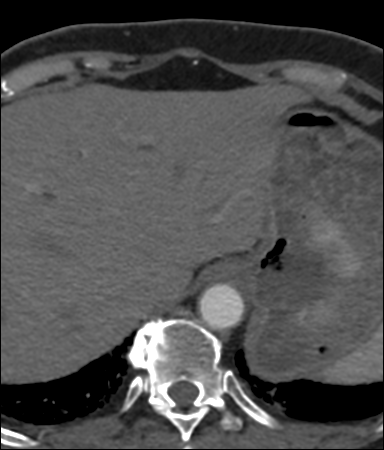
CT angiogram of the aorta, axial slice.
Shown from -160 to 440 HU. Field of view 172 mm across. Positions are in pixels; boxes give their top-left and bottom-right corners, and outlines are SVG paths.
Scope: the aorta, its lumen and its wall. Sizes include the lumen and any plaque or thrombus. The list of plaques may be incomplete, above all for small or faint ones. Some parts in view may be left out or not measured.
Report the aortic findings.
Aorta outline M216 279L236 282L245 291L248 299L246 316L233 329H212L198 315V294L209 282Z: not aneurysmal, dissected or narrowed, measuring 24 by 23 mm. Lumen: outline M216 287L233 290L241 304L237 319L225 326L211 324L204 318L201 309L207 291Z, about 240 HU. Non-calcified plaque or thrombus: (x=235, y=286), on the left anterior side.